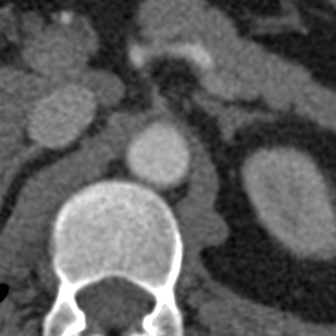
CT angiography of the aorta, axial slice.
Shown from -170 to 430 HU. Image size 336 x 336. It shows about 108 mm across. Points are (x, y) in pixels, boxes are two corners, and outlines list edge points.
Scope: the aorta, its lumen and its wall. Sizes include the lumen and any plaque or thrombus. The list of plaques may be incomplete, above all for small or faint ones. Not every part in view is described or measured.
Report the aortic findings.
Aorta (128, 126)-(187, 184): normal, about 19 mm across.